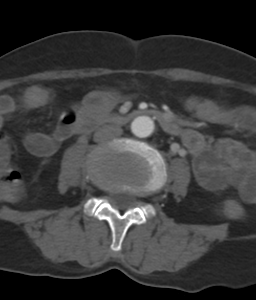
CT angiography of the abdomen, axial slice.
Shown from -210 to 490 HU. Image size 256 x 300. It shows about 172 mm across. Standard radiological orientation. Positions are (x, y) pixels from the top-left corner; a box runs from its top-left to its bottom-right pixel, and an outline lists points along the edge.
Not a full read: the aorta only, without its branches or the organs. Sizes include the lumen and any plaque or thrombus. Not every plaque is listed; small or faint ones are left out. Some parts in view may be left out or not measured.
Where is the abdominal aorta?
(131, 116)-(153, 136).
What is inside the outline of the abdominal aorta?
Contrast-filled lumen: about 270 HU.
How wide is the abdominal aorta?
16 x 14 mm.
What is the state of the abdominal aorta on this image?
No aneurysm, dissection or stenosis.